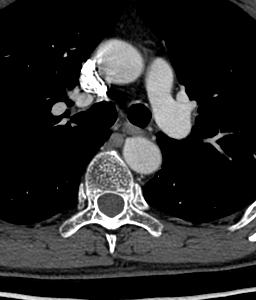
Transverse CT angiography image through the chest.
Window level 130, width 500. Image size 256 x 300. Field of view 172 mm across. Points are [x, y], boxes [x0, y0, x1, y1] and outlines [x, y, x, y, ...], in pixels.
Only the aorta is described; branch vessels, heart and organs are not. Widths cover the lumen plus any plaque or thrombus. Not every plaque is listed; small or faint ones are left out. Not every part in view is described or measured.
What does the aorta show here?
Descending aorta outline [132, 137, 143, 137, 158, 148, 160, 163, 151, 172, 137, 172, 131, 168, 124, 159, 123, 148, 125, 140]: single lumen, without aneurysm or stenosis, 28 x 23 mm. Patent lumen: near 220 HU.